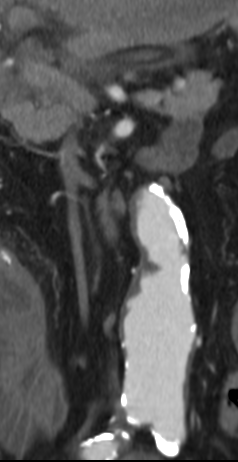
CT angiography of the abdomen, coronal view.
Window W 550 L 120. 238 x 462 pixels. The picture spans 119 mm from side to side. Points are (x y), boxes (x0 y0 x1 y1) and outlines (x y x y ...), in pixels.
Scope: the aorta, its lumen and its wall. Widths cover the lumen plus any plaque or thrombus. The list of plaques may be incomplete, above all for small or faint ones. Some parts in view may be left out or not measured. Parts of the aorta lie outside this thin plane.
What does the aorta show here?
Abdominal aorta outline (148 184 158 184 166 192 170 202 181 212 186 228 138 228 139 201 143 197 143 189): not aneurysmal, dissected or narrowed, only partly in this plane. Contrast-filled lumen: outline (144 189 149 194 165 199 167 212 173 222 172 228 138 227 139 201 143 197). Wall calcification: (179 228).
Abdominal aorta outline (138 229 186 229 190 242 181 249 189 253 187 292 194 322 182 423 130 423 119 403 127 355 120 345 124 341 120 335 122 306 135 272 142 267 140 257 148 253): aneurysmal, greatest width here about 36 mm. Non-calcified wall material: (125 310); (147 268); (185 384). Wall calcification: (123 400); (127 364); (130 419); (185 233); (185 276); (192 328).